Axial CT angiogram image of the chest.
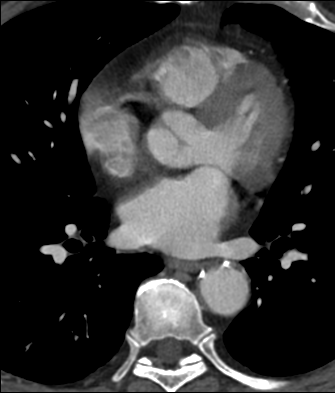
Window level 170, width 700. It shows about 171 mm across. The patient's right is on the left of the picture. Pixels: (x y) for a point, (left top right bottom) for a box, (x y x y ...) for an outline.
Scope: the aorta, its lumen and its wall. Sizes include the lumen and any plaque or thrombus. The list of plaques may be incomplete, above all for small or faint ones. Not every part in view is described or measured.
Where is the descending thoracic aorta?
(202 261 247 312).
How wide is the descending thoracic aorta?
About 25 mm across.
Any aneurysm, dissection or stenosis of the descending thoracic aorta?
Not aneurysmal, dissected or narrowed.
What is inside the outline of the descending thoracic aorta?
Lumen: about 270 HU. Calcified plaque: (202 274), along the right anterior wall; (226 263), along the anterior wall.